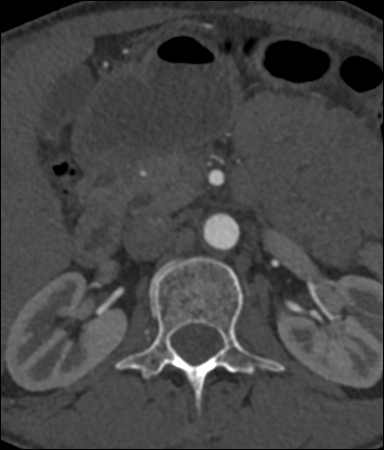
CT angiography of the abdomen, axial slice.
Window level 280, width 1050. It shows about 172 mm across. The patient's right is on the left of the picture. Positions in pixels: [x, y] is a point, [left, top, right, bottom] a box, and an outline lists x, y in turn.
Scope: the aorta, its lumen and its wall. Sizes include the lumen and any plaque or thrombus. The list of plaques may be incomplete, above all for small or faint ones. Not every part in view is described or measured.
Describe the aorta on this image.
Abdominal aorta [204, 215, 237, 248]: single lumen, without aneurysm or stenosis, 16 x 15 mm.